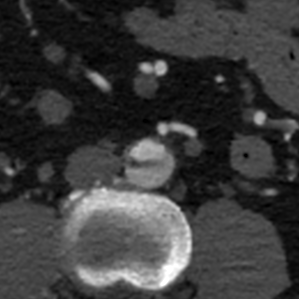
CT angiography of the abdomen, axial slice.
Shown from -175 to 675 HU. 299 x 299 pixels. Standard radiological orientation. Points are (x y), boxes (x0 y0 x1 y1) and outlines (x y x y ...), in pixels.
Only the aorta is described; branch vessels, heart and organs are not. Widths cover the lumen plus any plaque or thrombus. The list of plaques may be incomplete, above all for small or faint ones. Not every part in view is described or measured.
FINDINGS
Abdominal aorta (127 138 170 185): dissection. True lumen: (146 150), on the anterior side, about 370 HU. False lumen: outline (168 158 170 171 161 183 137 185 130 181 128 168 158 170 167 164 165 160), along the posterior wall, near 270 HU. Non-calcified plaque or thrombus: (166 143), along the left anterior wall, near 60 HU.
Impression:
Dissection of the abdominal aorta.